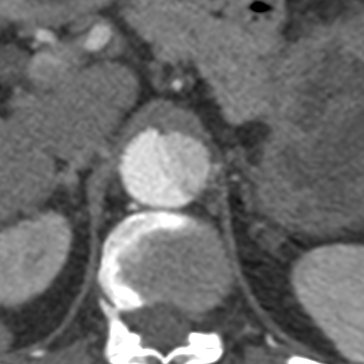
Transverse CT angiography image through the aorta.
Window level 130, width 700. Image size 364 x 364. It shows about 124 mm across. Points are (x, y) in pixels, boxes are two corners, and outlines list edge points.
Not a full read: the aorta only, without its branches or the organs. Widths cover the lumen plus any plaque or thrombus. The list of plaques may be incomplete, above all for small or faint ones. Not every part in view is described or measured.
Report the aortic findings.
Aorta (119, 129)-(212, 211): dissection, 31 x 28 mm. True lumen: (192, 163), on the left side. False lumen: outline (146, 129) (163, 136) (167, 142) (163, 152) (177, 160) (180, 182) (193, 192) (192, 199) (176, 209) (157, 211) (137, 203) (123, 183) (119, 171) (120, 156) (125, 147), on the right side, near 370 HU.